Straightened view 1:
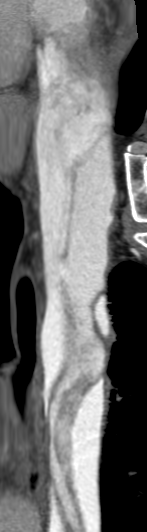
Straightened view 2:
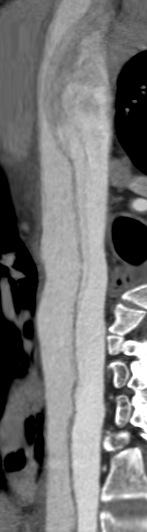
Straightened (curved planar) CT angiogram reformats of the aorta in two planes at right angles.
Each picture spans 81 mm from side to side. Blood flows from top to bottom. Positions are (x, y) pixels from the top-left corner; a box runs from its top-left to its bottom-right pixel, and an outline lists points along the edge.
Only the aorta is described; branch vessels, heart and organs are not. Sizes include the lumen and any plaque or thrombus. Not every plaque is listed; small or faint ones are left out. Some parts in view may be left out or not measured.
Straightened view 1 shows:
Aorta from the ascending part to the descending thoracic part: (27, 0)-(119, 531)
- finding: dissection
- size: up to about 41 mm wide on this picture
- true lumen: (67, 16); (88, 256)
- false lumen: outline (50, 489) (56, 495) (55, 499) (58, 501) (56, 506) (63, 513) (61, 517) (68, 516) (73, 512) (76, 515) (70, 523) (64, 522) (65, 531) (48, 531); (73, 117); outline (99, 379) (104, 381) (97, 458) (100, 531) (82, 531) (74, 510) (77, 482) (66, 470) (69, 447) (64, 440) (50, 443) (50, 432) (57, 428) (49, 426) (67, 426) (77, 394)
- non-calcified wall material: (37, 39); (93, 52); (107, 381)
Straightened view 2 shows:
Aorta from the ascending part to the descending thoracic part: (17, 0)-(118, 531)
- finding: dissection
- size: up to about 41 mm wide on this picture
- true lumen: (56, 304)
- false lumen: (69, 58); (86, 113)
- non-calcified wall material: (32, 176); (36, 224)
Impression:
Dissection of the ascending aorta, aortic arch and descending aorta. Stanford type A dissection, since it involves the ascending aorta.